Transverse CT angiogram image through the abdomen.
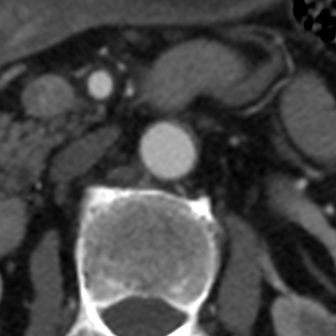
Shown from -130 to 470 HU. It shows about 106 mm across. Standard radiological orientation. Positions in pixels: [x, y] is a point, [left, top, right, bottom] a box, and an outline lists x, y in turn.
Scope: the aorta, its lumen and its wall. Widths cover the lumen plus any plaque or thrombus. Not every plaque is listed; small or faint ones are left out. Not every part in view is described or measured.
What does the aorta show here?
Abdominal aorta: outline [159, 123, 180, 128, 193, 145, 191, 164, 177, 176, 159, 176, 143, 160, 143, 136]
- finding: not aneurysmal, dissected or narrowed
- size: about 17 mm across
- contrast-filled lumen: near 270 HU